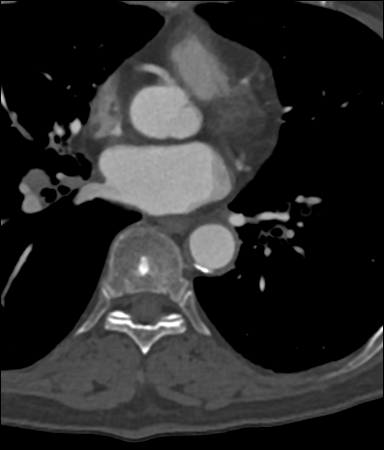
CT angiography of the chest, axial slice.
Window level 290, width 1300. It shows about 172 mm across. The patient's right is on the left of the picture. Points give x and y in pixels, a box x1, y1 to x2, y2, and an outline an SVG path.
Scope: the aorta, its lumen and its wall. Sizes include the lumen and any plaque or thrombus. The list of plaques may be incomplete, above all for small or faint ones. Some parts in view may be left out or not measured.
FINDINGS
Descending thoracic aorta x1=188 y1=225 x2=233 y2=273: single lumen, without aneurysm or stenosis, 23 x 20 mm. Wall calcification: (x=205, y=270), on the posterior side.
Summary:
No aneurysm, dissection or stenosis here. Atherosclerosis, with calcified plaque.